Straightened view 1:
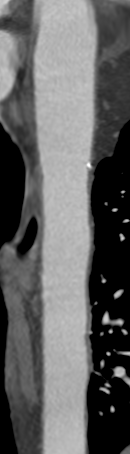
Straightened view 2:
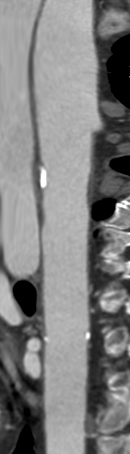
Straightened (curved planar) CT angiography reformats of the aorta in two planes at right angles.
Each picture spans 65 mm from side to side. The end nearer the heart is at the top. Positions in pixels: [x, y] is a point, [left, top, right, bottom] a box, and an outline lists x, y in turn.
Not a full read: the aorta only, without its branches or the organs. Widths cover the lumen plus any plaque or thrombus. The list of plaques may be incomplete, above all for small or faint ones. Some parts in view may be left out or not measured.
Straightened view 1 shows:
Aorta from the ascending part to the descending thoracic part [35, 0, 94, 453]: no aneurysm, dissection or stenosis, greatest width here about 29 mm. Calcified plaque: [88, 165].
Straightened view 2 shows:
Aorta from the ascending part to the descending thoracic part [35, 0, 100, 453]: single lumen, without aneurysm or stenosis, up to about 30 mm wide on this picture. Calcified plaque: [44, 183]; [87, 335].
IMPRESSION
No aneurysm, dissection or stenosis here. Atherosclerosis, with calcified plaque.